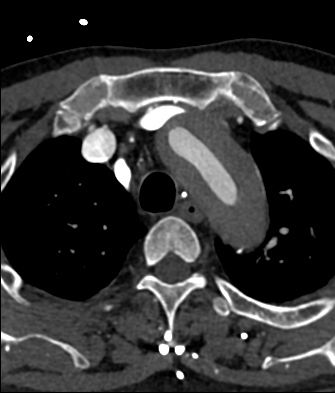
Axial CT angiography image of the upper chest.
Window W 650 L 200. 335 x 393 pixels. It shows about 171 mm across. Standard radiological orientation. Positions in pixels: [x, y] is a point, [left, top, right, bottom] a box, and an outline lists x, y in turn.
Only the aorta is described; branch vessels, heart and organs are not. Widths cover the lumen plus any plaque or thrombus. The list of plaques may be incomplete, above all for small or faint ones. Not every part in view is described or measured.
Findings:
Aortic arch [155, 111, 268, 247]: dissection, with two lumens, seen along its length, about 36 mm in width. True lumen: [201, 158]. False lumen: [244, 223], near 80 HU.
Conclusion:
Dissection of the aortic arch.